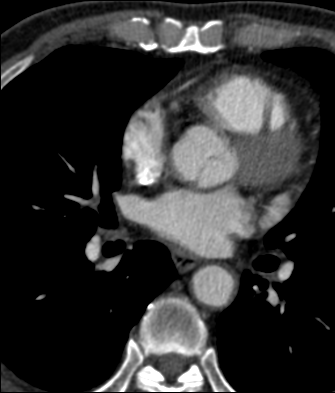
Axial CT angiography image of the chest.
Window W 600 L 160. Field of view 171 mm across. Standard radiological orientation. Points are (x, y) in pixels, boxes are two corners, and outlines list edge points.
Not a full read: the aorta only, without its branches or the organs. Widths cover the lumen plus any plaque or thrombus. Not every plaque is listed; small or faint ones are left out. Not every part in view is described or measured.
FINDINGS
Proximal ascending aorta (174, 127)-(235, 185): not aneurysmal, dissected or narrowed, short axis about 26 mm (oblique cut). Patent lumen: near 260 HU.
Descending aorta (189, 262)-(237, 308): single lumen, without aneurysm or stenosis, about 25 mm across. Patent lumen: outline (212, 266) (219, 267) (232, 280) (231, 290) (224, 303) (207, 303) (199, 298) (195, 291) (195, 275) (200, 270), about 250 HU. Non-calcified wall material: (194, 296), along the right posterior wall; (205, 265), on the right anterior side; (228, 270), on the left anterior side.
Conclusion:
No aneurysm, dissection or stenosis here. Atherosclerosis, with non-calcified plaque or thrombus.